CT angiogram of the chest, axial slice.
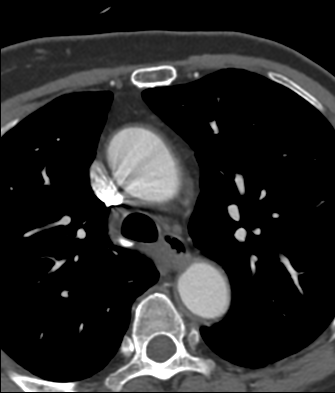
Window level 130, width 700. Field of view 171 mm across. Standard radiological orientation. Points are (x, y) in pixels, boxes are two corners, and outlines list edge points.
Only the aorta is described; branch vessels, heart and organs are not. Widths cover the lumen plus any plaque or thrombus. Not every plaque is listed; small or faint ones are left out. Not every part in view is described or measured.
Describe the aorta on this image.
Ascending aorta (109, 128)-(177, 201): single lumen, without aneurysm or stenosis, short axis about 30 mm (oblique cut).
Descending aorta (178, 263)-(227, 317): not aneurysmal, dissected or narrowed, 30 x 24 mm.